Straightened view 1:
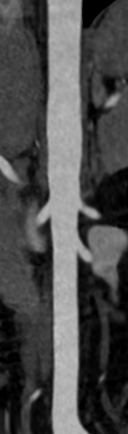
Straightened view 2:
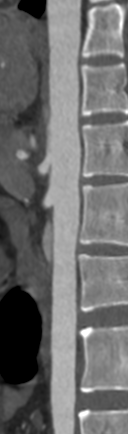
Straightened (curved planar) CT angiography reformats of the aorta in two planes at right angles.
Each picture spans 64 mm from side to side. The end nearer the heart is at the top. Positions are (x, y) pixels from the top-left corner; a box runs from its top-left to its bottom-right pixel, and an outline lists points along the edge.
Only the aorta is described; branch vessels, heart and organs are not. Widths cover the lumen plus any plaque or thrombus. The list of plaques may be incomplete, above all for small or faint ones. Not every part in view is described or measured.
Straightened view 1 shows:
Aorta from the descending thoracic part to the abdominal part (44, 0)-(87, 433): normal, greatest width here about 17 mm.
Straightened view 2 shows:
Aorta from the descending thoracic part to the abdominal part (42, 0)-(80, 433): normal, up to about 17 mm wide on this picture.
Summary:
Normal aorta here.